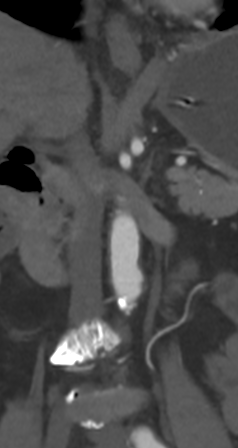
CT angiogram of the abdomen, coronal view.
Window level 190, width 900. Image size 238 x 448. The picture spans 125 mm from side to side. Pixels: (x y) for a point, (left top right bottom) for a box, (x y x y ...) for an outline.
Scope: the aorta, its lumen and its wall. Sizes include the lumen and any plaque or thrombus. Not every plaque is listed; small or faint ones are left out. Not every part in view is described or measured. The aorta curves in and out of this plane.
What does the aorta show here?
Abdominal aorta (110 211 147 312): not aneurysmal, dissected or narrowed, greatest width here about 16 mm. Non-calcified wall material: (144 284). Wall calcification: (121 302).